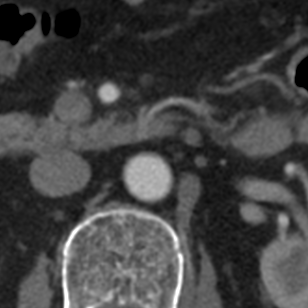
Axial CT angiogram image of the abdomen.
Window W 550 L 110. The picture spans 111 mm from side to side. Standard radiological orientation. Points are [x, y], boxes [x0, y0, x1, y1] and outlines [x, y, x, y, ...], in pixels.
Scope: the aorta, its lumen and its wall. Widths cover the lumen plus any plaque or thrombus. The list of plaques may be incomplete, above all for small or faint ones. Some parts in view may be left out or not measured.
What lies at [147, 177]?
Lumen of the abdominal aorta.
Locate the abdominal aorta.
[128, 157, 167, 197].
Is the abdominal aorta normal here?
Not aneurysmal, dissected or narrowed.
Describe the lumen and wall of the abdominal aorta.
Lumen: near 210 HU.
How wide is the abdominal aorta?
Measuring 16 by 14 mm.